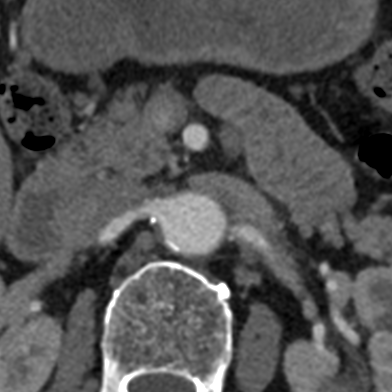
Axial CT angiogram image of the abdomen.
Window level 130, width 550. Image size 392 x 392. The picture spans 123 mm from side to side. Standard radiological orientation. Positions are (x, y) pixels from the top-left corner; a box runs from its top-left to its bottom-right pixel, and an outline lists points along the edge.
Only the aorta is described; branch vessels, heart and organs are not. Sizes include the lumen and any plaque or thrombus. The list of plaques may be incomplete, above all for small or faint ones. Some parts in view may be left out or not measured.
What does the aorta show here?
Abdominal aorta (154, 192)-(225, 253): not aneurysmal, dissected or narrowed, 23 x 20 mm. Contrast-filled lumen: about 220 HU. Calcified plaque: (154, 219), on the right side; (176, 248), on the right posterior side.